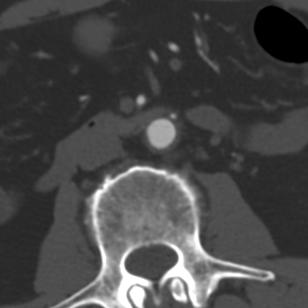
CT angiogram of the abdomen, axial slice.
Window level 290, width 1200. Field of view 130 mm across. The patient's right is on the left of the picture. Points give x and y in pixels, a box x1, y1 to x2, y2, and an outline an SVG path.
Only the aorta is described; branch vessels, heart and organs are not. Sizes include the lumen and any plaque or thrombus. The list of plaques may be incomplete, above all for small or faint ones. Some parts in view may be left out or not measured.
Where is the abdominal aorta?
x1=145 y1=119 x2=177 y2=151.
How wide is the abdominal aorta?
14 x 13 mm.
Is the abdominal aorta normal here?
Single lumen, without aneurysm or stenosis.
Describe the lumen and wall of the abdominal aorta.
Contrast-filled lumen: outline M158 119L169 120L174 127V137L163 148L152 145L147 134L148 127Z.